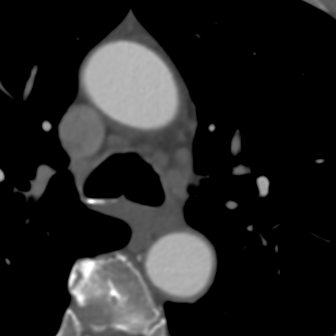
Transverse CT angiogram image through the chest.
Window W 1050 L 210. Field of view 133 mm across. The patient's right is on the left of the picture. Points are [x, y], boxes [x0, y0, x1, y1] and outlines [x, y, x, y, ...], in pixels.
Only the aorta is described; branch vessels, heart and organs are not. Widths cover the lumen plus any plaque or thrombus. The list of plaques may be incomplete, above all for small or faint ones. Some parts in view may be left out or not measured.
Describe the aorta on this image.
Ascending aorta outline [118, 41, 146, 48, 168, 69, 176, 90, 176, 107, 166, 123, 150, 128, 123, 123, 93, 101, 84, 84, 84, 70, 98, 49]: no aneurysm, dissection or stenosis, short axis about 30 mm (oblique cut).
Descending aorta outline [172, 234, 192, 235, 200, 239, 210, 251, 208, 277, 203, 287, 194, 294, 171, 294, 159, 287, 147, 272, 150, 249, 160, 239]: single lumen, without aneurysm or stenosis, diameter about 25 mm.